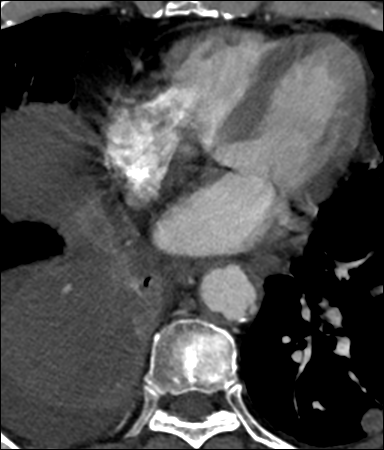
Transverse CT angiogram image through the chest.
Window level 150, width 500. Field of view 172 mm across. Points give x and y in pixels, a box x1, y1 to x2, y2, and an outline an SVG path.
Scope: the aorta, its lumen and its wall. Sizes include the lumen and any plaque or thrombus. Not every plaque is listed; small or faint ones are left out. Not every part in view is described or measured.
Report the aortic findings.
Descending thoracic aorta outline M222 261H234L245 266L254 275L260 288L257 308L242 323L223 324L213 320L204 311L198 297V285L203 274L211 266Z: not aneurysmal, dissected or narrowed, 29 x 28 mm. Lumen: outline M229 265L238 266L254 288L255 298L252 304L255 310L251 311V306L248 305L244 310V318L239 320L226 318L221 311L210 309L202 295L201 285L204 278L212 270L225 269Z, near 230 HU. Non-calcified wall material: (x=218, y=317), on the right posterior side; (x=224, y=264), on the anterior side; (x=251, y=276), along the left anterior wall.